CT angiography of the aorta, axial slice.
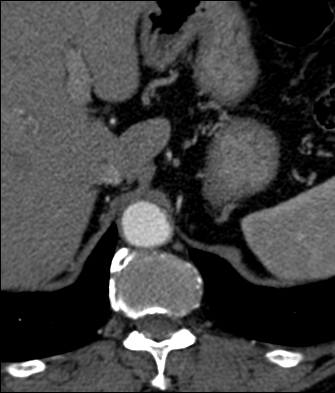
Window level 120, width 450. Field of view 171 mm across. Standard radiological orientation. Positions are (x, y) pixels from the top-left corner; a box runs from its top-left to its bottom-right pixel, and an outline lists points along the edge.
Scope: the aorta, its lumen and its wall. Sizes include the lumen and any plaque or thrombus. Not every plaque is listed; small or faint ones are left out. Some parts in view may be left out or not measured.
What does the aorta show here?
[{"segment": "aorta", "location": "(123, 203)-(168, 245)", "finding": "not aneurysmal, dissected or narrowed", "size": "measuring 25 by 22 mm"}]